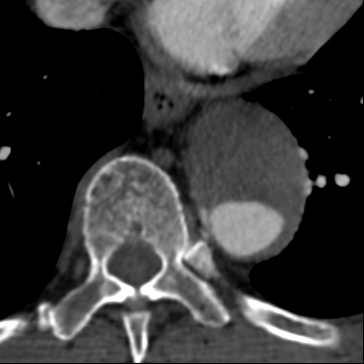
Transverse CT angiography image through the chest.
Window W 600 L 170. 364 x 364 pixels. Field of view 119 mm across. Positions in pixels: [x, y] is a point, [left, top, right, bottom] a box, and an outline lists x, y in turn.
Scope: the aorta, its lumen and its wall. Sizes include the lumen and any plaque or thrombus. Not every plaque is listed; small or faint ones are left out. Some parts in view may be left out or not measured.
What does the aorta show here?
Descending thoracic aorta [188, 105, 304, 259]: dissected segment, about 37 mm wide, cut at a slant. True lumen: outline [225, 203, 257, 203, 275, 211, 281, 217, 279, 232, 262, 249, 252, 253, 238, 255, 228, 251, 217, 240, 209, 220, 211, 213], on the posterior side, about 250 HU. Non-calcified plaque or thrombus: [241, 154], around most of the circumference, near 40 HU.